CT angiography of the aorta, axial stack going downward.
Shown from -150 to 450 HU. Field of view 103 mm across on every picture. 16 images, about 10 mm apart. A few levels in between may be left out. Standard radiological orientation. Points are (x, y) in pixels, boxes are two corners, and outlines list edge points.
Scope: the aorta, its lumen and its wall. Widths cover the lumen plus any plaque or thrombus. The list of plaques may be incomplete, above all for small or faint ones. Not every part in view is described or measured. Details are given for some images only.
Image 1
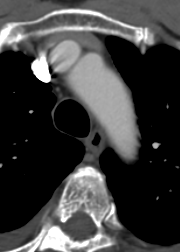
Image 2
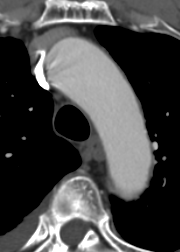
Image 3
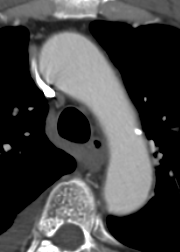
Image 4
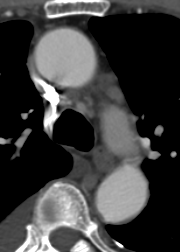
Image 3. Aortic arch outline (64, 33) (82, 36) (97, 49) (117, 79) (133, 113) (134, 124) (141, 131) (150, 164) (150, 185) (145, 198) (135, 208) (124, 213) (111, 210) (105, 197) (111, 148) (103, 125) (90, 106) (54, 83) (49, 83) (41, 73) (40, 57) (44, 45) (55, 35): not aneurysmal, dissected or narrowed, seen along its length, about 31 mm in width. Calcified plaque: (138, 132).
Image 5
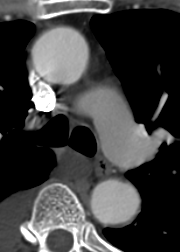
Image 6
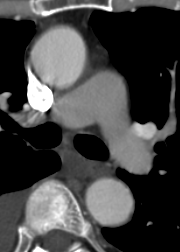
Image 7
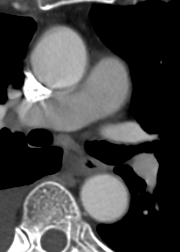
Image 6. Ascending aorta (31, 29)-(84, 86): not aneurysmal, dissected or narrowed, diameter about 32 mm. Descending aorta (87, 180)-(131, 223): not aneurysmal, dissected or narrowed, 26 x 24 mm.
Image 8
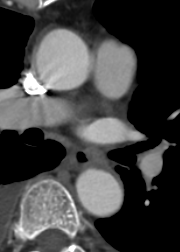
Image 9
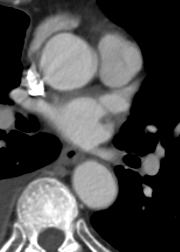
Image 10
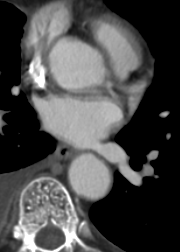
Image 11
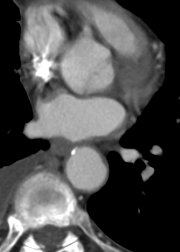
Image 10. Proximal ascending aorta (51, 41)-(99, 89): no aneurysm, dissection or stenosis, about 29 mm across. Descending aorta (68, 153)-(112, 197): not aneurysmal, dissected or narrowed, 26 x 25 mm. Non-calcified wall material: (100, 158), on the left anterior side; (107, 165), on the left side.
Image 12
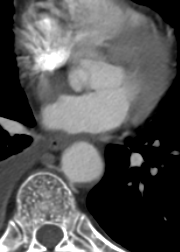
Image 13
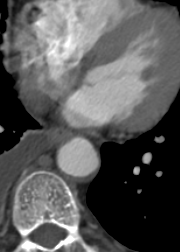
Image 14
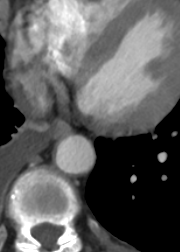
Image 14. Descending aorta (51, 133)-(96, 178): single lumen, without aneurysm or stenosis, 26 x 25 mm. Patent lumen: (70, 157). Non-calcified wall material: (54, 156), around most of the circumference.
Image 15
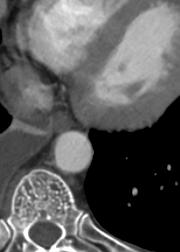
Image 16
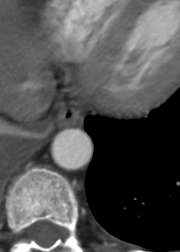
Image 16. Aorta (54, 130)-(90, 167): not aneurysmal, dissected or narrowed, measuring 22 by 21 mm.
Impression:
No aneurysm, dissection or stenosis on these images. Atherosclerosis, with calcified and non-calcified wall material.